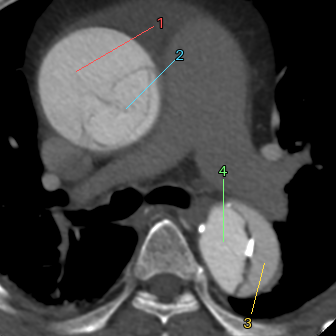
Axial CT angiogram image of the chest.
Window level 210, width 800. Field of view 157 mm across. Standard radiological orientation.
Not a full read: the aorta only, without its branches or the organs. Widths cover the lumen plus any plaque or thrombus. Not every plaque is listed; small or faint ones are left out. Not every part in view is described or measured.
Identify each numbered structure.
1. False lumen of the ascending aorta.
2. True lumen of the ascending aorta.
3. False lumen of the descending thoracic aorta.
4. True lumen of the descending thoracic aorta.
Aneurysm with dissection of the ascending aorta. Dissection of the descending thoracic aorta. The ascending aorta is involved: Stanford type A. Calcified plaque.